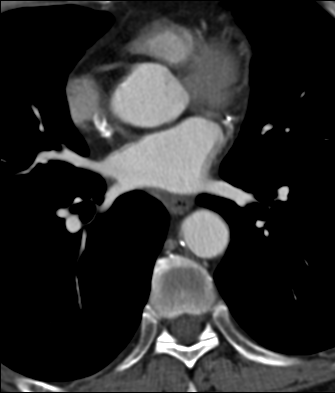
Axial CT angiogram image of the chest.
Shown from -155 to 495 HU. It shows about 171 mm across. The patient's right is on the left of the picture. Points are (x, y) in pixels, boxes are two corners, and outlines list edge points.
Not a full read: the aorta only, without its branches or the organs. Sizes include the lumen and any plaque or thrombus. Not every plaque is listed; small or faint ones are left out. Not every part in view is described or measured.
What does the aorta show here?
Proximal ascending aorta: (110, 63)-(189, 126)
- finding: not aneurysmal, dissected or narrowed
- size: about 32 mm wide, cut at a slant
- patent lumen: about 290 HU
Descending aorta: (178, 210)-(228, 257)
- finding: single lumen, without aneurysm or stenosis
- size: diameter about 25 mm
- patent lumen: near 290 HU
- wall calcification: (182, 243), along the right wall